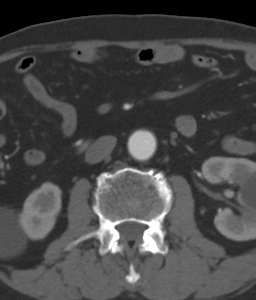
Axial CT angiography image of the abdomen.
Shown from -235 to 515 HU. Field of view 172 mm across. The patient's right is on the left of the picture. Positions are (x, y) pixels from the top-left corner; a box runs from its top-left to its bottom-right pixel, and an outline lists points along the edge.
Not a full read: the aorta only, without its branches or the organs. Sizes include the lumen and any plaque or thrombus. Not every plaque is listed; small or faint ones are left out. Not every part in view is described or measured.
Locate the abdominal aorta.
(129, 132)-(154, 158).
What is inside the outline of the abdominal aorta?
Patent lumen: about 300 HU.
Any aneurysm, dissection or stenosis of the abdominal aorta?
No aneurysm, dissection or stenosis.
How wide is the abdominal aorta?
Diameter about 18 mm.